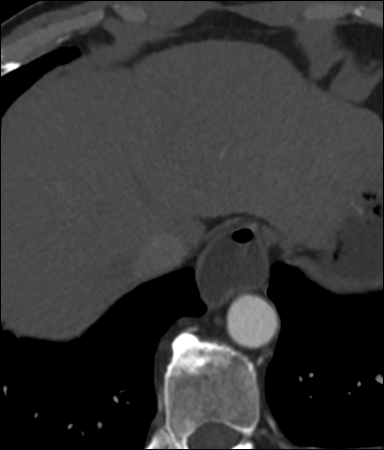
CT angiogram of the aorta, axial slice.
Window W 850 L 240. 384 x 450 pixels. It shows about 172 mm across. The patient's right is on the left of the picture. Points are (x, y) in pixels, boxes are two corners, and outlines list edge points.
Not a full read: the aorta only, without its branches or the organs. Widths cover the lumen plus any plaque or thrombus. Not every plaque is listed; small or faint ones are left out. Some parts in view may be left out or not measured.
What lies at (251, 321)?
Contrast-filled lumen of the aorta.
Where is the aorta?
(230, 299)-(273, 345).
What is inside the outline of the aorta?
Contrast-filled lumen: near 340 HU.
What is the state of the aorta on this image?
Not aneurysmal, dissected or narrowed.
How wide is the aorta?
21 x 20 mm.